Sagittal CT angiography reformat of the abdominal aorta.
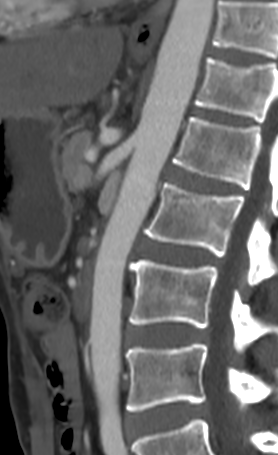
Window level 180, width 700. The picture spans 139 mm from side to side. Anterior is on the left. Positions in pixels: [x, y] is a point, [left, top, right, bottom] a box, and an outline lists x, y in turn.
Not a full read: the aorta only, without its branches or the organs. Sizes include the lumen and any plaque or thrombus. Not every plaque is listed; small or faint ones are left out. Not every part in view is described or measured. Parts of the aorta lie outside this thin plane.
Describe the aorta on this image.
[{"segment": "aorta from the descending thoracic part to the abdominal part", "location": "outline [177, 0, 213, 0, 213, 10, 191, 95, 184, 107, 179, 128, 158, 174, 154, 197, 126, 255, 121, 280, 117, 382, 119, 418, 102, 419, 89, 343, 95, 265, 102, 238, 133, 156, 130, 137, 141, 121, 158, 55, 172, 20]", "finding": "unremarkable", "size": "up to about 21 mm wide on this picture"}]